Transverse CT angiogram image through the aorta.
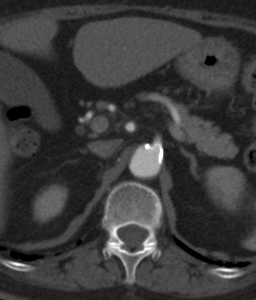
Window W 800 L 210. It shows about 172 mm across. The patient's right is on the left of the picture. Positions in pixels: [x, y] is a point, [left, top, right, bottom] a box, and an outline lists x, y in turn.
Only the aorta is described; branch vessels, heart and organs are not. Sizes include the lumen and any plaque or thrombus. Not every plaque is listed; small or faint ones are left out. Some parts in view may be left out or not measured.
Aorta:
Aorta [131, 143, 162, 176]: not aneurysmal, dissected or narrowed, short axis about 19 mm (oblique cut). Contrast-filled lumen: outline [153, 144, 157, 146, 158, 150, 154, 154, 160, 165, 158, 170, 146, 176, 135, 174, 131, 169, 133, 156, 141, 146, 143, 151, 146, 150, 149, 152, 153, 148], about 340 HU. Calcified plaque: [147, 146], along the anterior wall; [160, 155], on the left anterior side.
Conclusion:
No aneurysm, dissection or stenosis here. Atherosclerosis, with calcified plaque.